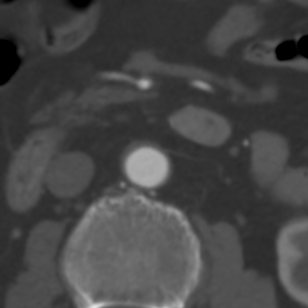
Axial CT angiogram image of the abdomen.
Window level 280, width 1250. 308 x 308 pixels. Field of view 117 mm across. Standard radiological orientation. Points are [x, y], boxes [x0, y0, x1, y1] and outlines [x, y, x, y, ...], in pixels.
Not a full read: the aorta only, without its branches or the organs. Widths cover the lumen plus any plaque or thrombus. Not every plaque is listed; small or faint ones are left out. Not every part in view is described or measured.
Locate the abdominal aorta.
Outline [141, 146, 157, 149, 168, 162, 166, 177, 152, 187, 135, 184, 125, 173, 125, 159].
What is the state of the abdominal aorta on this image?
No aneurysm, dissection or stenosis.
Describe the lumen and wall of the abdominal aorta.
Lumen: near 480 HU.
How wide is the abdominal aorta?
17 x 16 mm.